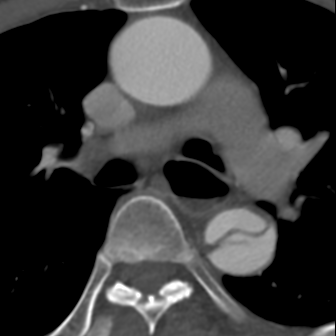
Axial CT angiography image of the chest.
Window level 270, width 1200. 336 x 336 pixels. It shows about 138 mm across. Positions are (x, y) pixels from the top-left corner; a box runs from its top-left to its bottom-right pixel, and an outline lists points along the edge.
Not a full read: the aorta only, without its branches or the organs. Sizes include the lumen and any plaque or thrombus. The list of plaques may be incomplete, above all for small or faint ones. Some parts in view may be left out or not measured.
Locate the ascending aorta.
Outline (149, 16) (171, 16) (180, 20) (191, 26) (208, 48) (211, 57) (208, 78) (193, 97) (179, 104) (146, 104) (116, 86) (111, 66) (112, 45) (127, 26).
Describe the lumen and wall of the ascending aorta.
Contrast-filled lumen: about 440 HU.
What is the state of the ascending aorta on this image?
Borderline in width, below aneurysm size; no dissection or stenosis.
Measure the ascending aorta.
Diameter about 39 mm.
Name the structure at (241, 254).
False lumen of the descending aorta.
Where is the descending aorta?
Outline (230, 209) (247, 209) (275, 229) (275, 247) (271, 257) (253, 272) (227, 272) (209, 259) (205, 229) (219, 212).
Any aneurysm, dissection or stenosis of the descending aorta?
Dissected, with a true and a false lumen.
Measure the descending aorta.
About 28 mm across.
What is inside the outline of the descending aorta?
True lumen: (242, 222), on the anterior side, near 420 HU. False lumen: outline (269, 224) (275, 229) (275, 247) (271, 257) (260, 268) (253, 272) (231, 273) (218, 268) (209, 259) (209, 255) (225, 237) (256, 237) (265, 232) (265, 226), on the left posterior side, about 420 HU.
The ascending aorta is spared here and on the rest of the scan: Stanford type B.